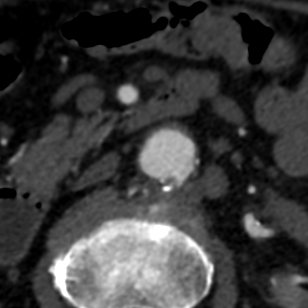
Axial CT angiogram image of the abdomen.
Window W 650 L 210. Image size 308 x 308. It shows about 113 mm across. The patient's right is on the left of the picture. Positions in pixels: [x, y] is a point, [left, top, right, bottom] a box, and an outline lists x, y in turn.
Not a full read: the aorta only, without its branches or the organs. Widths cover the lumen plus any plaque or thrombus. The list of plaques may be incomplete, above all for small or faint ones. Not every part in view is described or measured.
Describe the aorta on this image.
Abdominal aorta: [135, 124, 198, 192]
- finding: no aneurysm, dissection or stenosis
- size: measuring 24 by 23 mm
- contrast-filled lumen: outline [159, 130, 178, 130, 194, 144, 196, 161, 192, 163, 192, 171, 179, 185, 173, 183, 172, 178, 161, 181, 142, 170, 139, 161, 142, 149], near 330 HU
- non-calcified wall material: [142, 142], on the right anterior side
- calcified plaque: [166, 188], on the posterior side